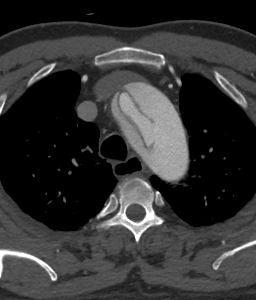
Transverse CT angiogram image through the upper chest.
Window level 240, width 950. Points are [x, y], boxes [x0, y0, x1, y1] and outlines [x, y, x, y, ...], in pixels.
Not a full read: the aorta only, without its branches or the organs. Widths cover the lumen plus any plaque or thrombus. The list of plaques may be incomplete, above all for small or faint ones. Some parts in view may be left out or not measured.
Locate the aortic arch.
Outline [133, 82, 146, 83, 158, 90, 169, 100, 179, 117, 184, 131, 188, 161, 184, 174, 177, 180, 166, 180, 153, 172, 142, 157, 132, 147, 124, 135, 119, 122, 113, 115, 111, 104, 115, 94, 120, 92, 124, 85].
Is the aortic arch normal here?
Dissection, with two lumens.
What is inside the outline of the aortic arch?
True lumen: [135, 116]. False lumen: [167, 159], about 370 HU.